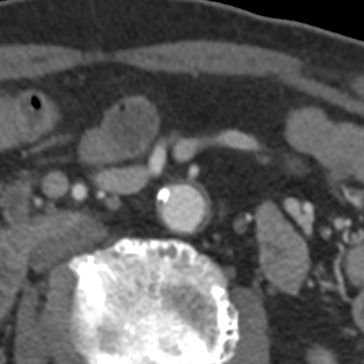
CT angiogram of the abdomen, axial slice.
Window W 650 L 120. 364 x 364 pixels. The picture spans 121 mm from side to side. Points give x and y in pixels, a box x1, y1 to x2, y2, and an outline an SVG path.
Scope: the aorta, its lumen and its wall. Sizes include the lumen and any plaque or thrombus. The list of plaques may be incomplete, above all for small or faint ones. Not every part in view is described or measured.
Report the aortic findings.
Abdominal aorta outline M175 186H188L201 197L203 211L190 230L173 228L158 205V195L165 188Z: not aneurysmal, dissected or narrowed, 16 x 14 mm. Contrast-filled lumen: about 250 HU. Calcified plaque: (x=164, y=193), on the right anterior side.